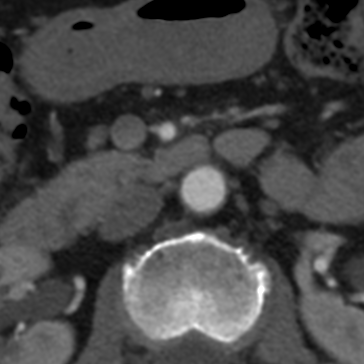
Axial CT angiography image of the abdomen.
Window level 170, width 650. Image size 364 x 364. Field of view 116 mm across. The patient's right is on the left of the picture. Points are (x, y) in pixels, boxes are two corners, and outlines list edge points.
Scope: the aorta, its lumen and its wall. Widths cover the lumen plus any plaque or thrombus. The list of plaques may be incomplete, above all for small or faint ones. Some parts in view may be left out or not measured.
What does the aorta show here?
Abdominal aorta (184, 169)-(223, 208): single lumen, without aneurysm or stenosis, about 13 mm across.